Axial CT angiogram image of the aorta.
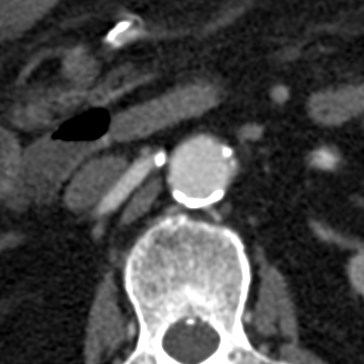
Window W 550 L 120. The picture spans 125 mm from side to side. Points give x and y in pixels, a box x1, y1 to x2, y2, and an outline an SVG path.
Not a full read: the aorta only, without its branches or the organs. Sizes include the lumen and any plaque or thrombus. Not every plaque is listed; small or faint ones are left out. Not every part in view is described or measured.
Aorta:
Aorta x1=169 y1=137 x2=232 y2=208: not aneurysmal, dissected or narrowed, 25 x 22 mm. Contrast-filled lumen: (x=197, y=167). Wall calcification: (x=192, y=203), along the posterior wall; (x=227, y=152), on the left anterior side.
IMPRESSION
No aneurysm, dissection or stenosis here. Calcified plaque.